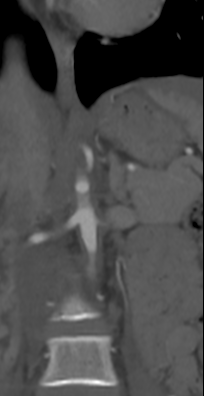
CT angiography of the abdomen, coronal view.
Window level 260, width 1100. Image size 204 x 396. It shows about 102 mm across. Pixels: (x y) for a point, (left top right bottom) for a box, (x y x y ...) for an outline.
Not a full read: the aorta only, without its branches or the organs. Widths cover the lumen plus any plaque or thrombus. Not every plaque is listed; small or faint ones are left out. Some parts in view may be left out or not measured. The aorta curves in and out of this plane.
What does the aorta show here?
[{"segment": "abdominal aorta", "location": "(77 231 103 286)", "finding": "narrowed lumen (stenosis)", "size": "only partly in this plane", "contrast-filled lumen": "outline (83 231 95 232 93 251 88 250 82 235)", "non-calcified plaque or thrombus": "(92 264)"}]